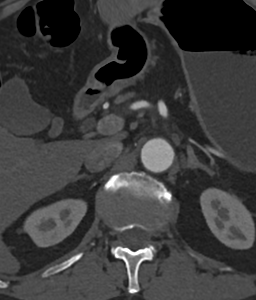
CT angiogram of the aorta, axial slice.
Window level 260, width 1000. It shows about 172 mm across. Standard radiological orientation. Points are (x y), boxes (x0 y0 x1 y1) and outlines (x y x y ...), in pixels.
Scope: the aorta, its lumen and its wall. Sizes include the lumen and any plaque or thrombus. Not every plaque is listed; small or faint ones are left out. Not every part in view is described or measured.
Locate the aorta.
(142 138 173 171).
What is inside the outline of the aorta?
Contrast-filled lumen: near 370 HU.
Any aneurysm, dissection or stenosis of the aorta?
Single lumen, without aneurysm or stenosis.
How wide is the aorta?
Diameter about 22 mm.